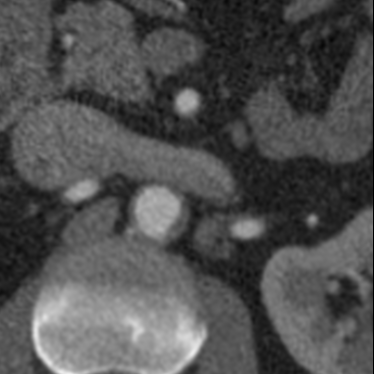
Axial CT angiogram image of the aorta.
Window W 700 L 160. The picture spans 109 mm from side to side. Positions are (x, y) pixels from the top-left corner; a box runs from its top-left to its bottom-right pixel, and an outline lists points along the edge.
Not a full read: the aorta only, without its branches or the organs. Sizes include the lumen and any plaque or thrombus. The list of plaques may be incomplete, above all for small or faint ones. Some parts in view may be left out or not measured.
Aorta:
Aorta outline (150, 182) (172, 184) (187, 201) (187, 220) (168, 239) (150, 239) (131, 220) (133, 196): not aneurysmal, dissected or narrowed, 17 x 17 mm. Contrast-filled lumen: outline (145, 189) (166, 189) (178, 201) (178, 213) (157, 236) (140, 227) (135, 213). Non-calcified plaque or thrombus: outline (150, 182) (172, 184) (187, 201) (187, 220) (168, 239) (162, 235) (179, 213) (179, 201) (166, 188) (149, 188), along the left wall, about 60 HU.
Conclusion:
No aneurysm, dissection or stenosis here. Atherosclerosis, with non-calcified plaque or thrombus.